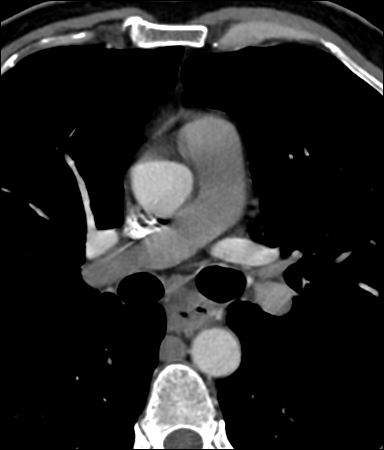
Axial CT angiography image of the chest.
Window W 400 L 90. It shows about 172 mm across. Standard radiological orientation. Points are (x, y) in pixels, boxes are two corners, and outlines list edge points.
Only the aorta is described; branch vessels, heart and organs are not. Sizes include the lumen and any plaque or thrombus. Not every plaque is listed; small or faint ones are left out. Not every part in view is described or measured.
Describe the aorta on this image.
[{"segment": "ascending aorta", "location": "(134, 156)-(191, 210)", "finding": "not aneurysmal, dissected or narrowed", "size": "26 x 25 mm"},
{"segment": "descending aorta", "location": "(194, 330)-(237, 374)", "finding": "no aneurysm, dissection or stenosis", "size": "about 20 mm across"}]